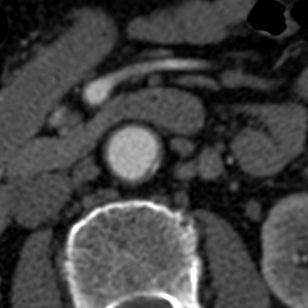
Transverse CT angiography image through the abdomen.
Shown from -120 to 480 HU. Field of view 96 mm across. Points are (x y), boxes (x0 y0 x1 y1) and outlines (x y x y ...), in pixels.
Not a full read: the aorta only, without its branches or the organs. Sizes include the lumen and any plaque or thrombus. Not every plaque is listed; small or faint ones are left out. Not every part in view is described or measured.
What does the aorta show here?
Abdominal aorta: (109 127 161 178)
- finding: single lumen, without aneurysm or stenosis
- size: diameter about 17 mm
- lumen: near 270 HU